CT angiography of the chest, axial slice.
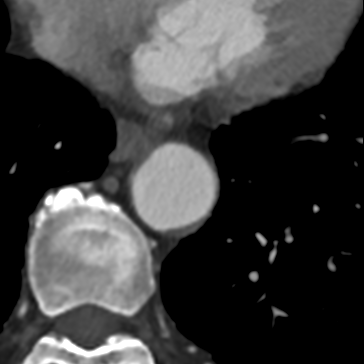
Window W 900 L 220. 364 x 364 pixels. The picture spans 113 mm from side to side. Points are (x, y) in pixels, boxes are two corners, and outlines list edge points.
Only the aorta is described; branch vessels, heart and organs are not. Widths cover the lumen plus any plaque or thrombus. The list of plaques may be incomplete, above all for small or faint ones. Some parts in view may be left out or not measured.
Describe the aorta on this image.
Descending thoracic aorta (134, 144)-(215, 229): not aneurysmal, dissected or narrowed, diameter about 26 mm. Lumen: about 370 HU.